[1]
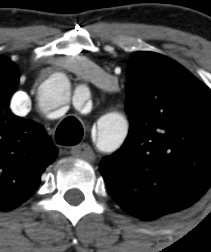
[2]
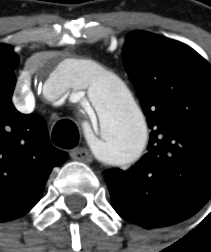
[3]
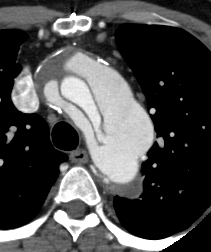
CT of the aorta, axial stack going downward.
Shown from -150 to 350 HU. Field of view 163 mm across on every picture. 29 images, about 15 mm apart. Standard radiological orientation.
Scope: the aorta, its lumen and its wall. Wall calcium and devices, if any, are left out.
Images 1-3 pass through the aortic arch.
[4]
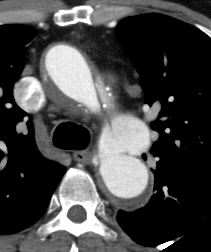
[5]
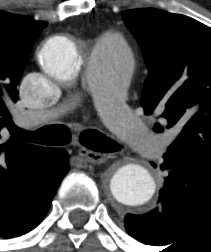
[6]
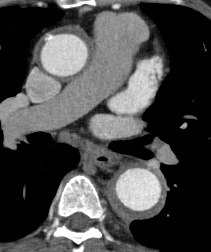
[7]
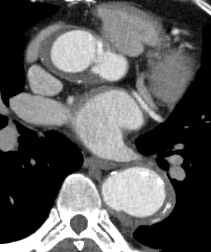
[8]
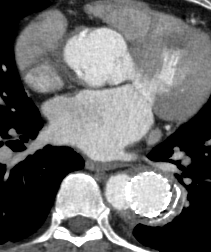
Images 4-8 pass through the ascending aorta and descending aorta.
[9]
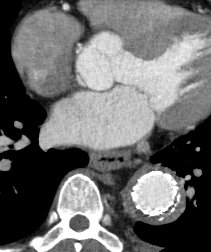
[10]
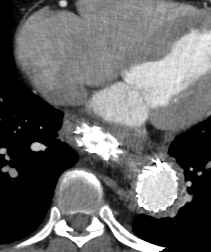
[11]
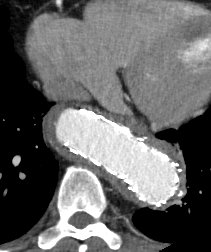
Images 9-11 pass through the proximal ascending aorta and descending aorta.
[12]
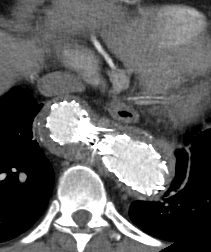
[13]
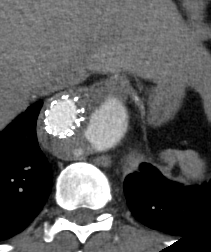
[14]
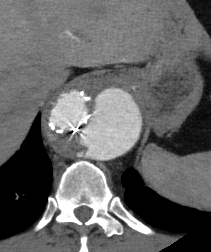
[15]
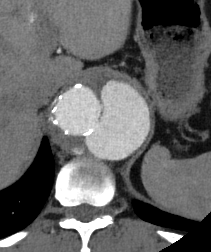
Images 12 to 15: descending aorta.
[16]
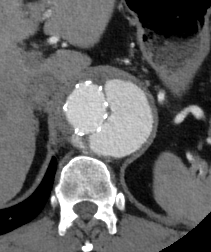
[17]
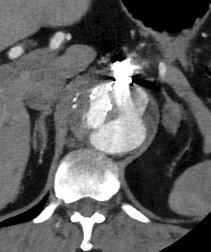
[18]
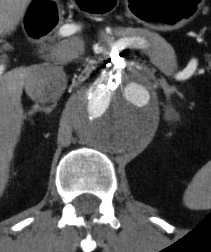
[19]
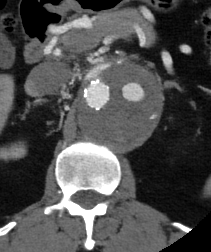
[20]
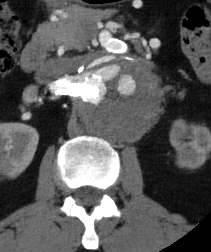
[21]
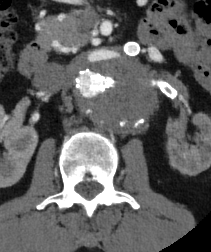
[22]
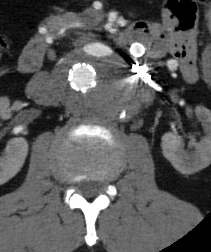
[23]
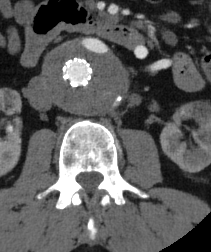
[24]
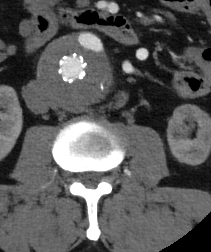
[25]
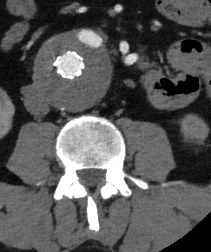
Images 23 to 25: abdominal aorta.
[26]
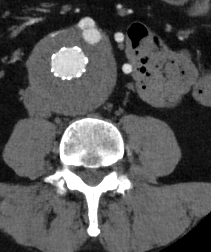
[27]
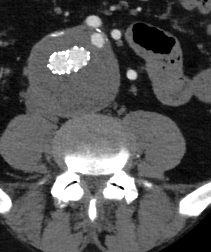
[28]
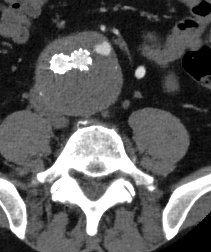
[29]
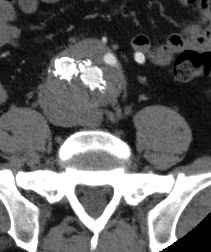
Images 26-29 pass through the abdominal aorta.
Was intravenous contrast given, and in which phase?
This is an arterial-phase CT angiogram.
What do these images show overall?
Taken as a whole, the scan shows an aortic aneurysm.